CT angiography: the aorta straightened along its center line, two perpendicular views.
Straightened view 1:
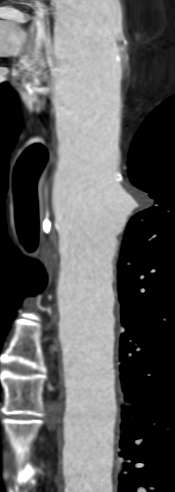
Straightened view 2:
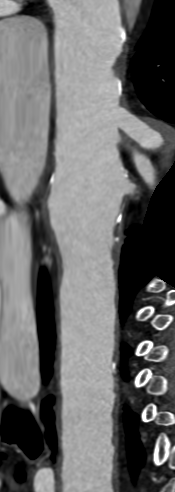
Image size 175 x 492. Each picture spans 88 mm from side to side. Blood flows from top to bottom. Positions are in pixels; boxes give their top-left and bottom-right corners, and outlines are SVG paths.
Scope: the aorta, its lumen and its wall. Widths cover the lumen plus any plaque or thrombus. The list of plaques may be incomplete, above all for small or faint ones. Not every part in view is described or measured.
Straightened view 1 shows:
Ascending aorta x1=47 y1=0 x2=130 y2=163: slightly wide (borderline), with no dissection or stenosis, greatest width here about 38 mm. Non-calcified wall material: (x=53, y=122), near 0 HU.
Aortic arch outline M55 137L118 163L123 179L152 201L127 219L120 235L114 264L118 307L58 339L60 317L54 307L58 282L53 270L54 265L59 266L55 245L40 227L38 190L41 176L54 174L57 168L50 145Z: aneurysm, up to about 44 mm wide on this picture, about 10 cm long. Non-calcified wall material: outline M54 139L57 140L56 157L52 156L54 150L50 144Z; (x=55, y=238); outline M122 180L145 193L144 196L152 203L134 212L133 209L139 205L122 186L120 183Z. Calcified plaque: (x=46, y=226); (x=119, y=179).
Descending thoracic aorta x1=56 y1=308 x2=121 y2=491: single lumen, without aneurysm or stenosis, greatest width here about 29 mm. Non-calcified wall material: outline M61 382L64 383L65 388V411L62 419L63 446L59 448L57 434L60 428L58 418L61 412L59 410Z; outline M114 461L118 464L116 491H112L111 476Z; outline M115 340L118 341L119 347L116 356L118 363L115 365L118 368L117 371L113 368Z.
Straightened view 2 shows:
Ascending aorta x1=47 y1=0 x2=140 y2=154: borderline calibre; not dissected or narrowed, greatest width here about 36 mm. Non-calcified wall material: (x=119, y=67); (x=123, y=102). Calcified plaque: (x=119, y=88); (x=123, y=35).
Aortic arch x1=41 y1=148 x2=136 y2=324: aneurysm, greatest width here about 40 mm, about 9 cm long. Non-calcified wall material: (x=57, y=255); (x=115, y=252). Calcified plaque: (x=52, y=179); (x=119, y=218).
Descending thoracic aorta x1=56 y1=322 x2=118 y2=491: no aneurysm, dissection or stenosis, greatest width here about 28 mm. Non-calcified wall material: (x=114, y=475).
IMPRESSION
Borderline calibre of the ascending aorta. Aneurysm of the aortic arch. Calcified and non-calcified wall material.